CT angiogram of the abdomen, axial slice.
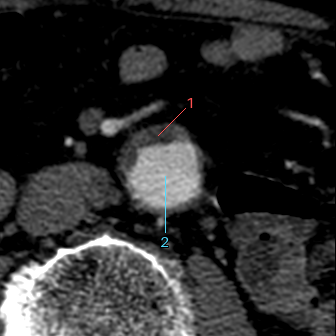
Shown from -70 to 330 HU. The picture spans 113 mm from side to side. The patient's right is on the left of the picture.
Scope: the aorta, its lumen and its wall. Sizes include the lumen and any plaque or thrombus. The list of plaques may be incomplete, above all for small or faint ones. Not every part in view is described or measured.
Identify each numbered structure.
1. Non-calcified wall material in the abdominal aorta.
2. Patent lumen of the abdominal aorta.
Mild dilatation of the abdominal aorta. Non-calcified plaque or thrombus.